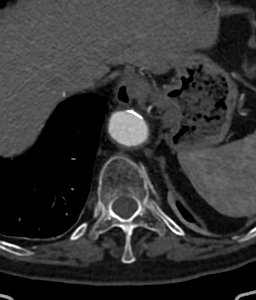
CT angiogram of the aorta, axial slice.
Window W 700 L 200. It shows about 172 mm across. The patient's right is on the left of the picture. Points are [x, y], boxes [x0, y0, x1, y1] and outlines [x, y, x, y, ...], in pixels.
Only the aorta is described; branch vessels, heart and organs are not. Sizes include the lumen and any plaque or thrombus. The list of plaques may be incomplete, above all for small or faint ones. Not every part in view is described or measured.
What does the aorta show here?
Aorta [108, 110, 147, 149]: no aneurysm, dissection or stenosis, about 27 mm across. Lumen: outline [117, 112, 125, 112, 133, 115, 144, 123, 146, 126, 146, 136, 142, 141, 136, 144, 127, 145, 119, 142, 112, 136, 109, 131, 110, 120]. Non-calcified plaque or thrombus: [132, 147], on the posterior side. Calcified plaque: [134, 113], along the left anterior wall.